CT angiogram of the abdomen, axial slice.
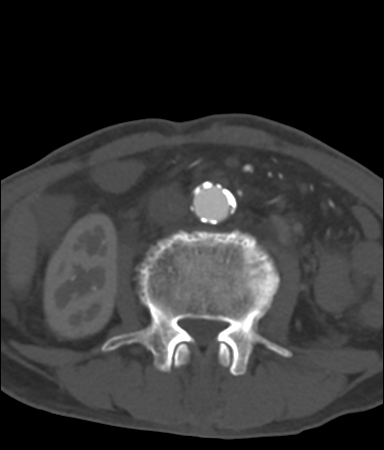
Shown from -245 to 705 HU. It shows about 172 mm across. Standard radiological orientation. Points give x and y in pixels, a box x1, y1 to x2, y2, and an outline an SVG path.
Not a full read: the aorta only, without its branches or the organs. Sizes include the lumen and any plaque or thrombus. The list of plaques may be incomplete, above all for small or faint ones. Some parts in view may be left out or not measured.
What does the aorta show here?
Abdominal aorta: x1=191 y1=183 x2=234 y2=222
- finding: not aneurysmal, dissected or narrowed
- size: measuring 20 by 18 mm
- patent lumen: (x=211, y=204)
- calcified plaque: (x=204, y=220), on the right posterior side; (x=214, y=221), along the posterior wall; (x=230, y=197), on the left anterior side